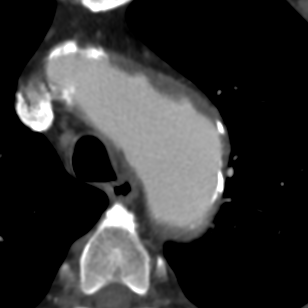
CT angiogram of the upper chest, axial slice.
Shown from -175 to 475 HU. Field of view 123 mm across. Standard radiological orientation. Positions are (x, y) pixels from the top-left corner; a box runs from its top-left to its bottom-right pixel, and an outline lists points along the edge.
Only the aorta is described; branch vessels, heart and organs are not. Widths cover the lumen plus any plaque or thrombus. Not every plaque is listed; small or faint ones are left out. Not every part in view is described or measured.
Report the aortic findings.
Aortic arch outline (84, 44) (99, 44) (156, 66) (173, 80) (194, 91) (225, 128) (227, 162) (222, 195) (199, 231) (184, 238) (170, 238) (161, 234) (147, 217) (141, 194) (141, 179) (124, 150) (92, 122) (79, 117) (63, 99) (50, 93) (47, 73) (49, 54) (54, 49) (69, 53): mild dilatation, cut lengthwise, about 39 mm wide. Lumen: outline (78, 48) (101, 66) (107, 58) (116, 76) (124, 70) (127, 76) (144, 76) (161, 96) (188, 101) (214, 126) (222, 165) (202, 222) (184, 228) (154, 217) (146, 186) (124, 150) (78, 104) (69, 103) (75, 80) (62, 94) (51, 94) (49, 59), near 240 HU. Non-calcified wall material: (78, 111); (163, 84); (171, 231). Calcified plaque: (56, 52); (72, 88); (95, 53); (220, 127); (220, 186).